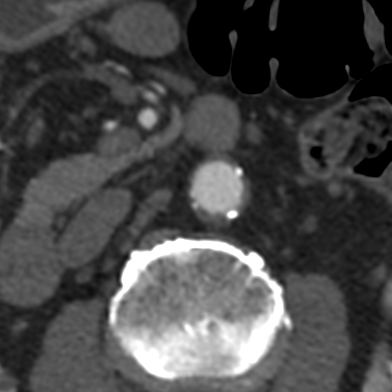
CT angiogram of the abdomen, axial slice.
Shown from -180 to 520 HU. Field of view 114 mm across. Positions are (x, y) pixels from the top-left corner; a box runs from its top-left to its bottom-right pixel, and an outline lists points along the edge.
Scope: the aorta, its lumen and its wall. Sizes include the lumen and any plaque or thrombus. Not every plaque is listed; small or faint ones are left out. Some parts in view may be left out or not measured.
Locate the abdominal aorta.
(191, 163)-(241, 212).
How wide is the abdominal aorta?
Measuring 16 by 15 mm.
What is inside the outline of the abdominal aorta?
Patent lumen: near 300 HU. Wall calcification: (238, 171), along the left anterior wall.
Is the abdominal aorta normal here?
No aneurysm, dissection or stenosis.